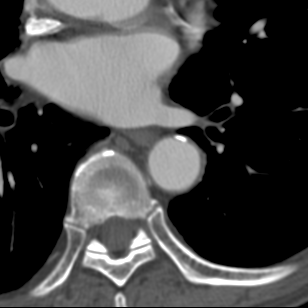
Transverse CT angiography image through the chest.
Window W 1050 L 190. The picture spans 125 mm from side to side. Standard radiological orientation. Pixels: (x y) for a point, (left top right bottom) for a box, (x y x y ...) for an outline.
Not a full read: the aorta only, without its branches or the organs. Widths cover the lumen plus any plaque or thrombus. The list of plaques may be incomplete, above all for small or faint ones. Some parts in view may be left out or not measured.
FINDINGS
Descending thoracic aorta (147 135 204 193): not aneurysmal, dissected or narrowed, 24 x 24 mm. Lumen: (174 165), near 380 HU. Wall calcification: (181 138), along the anterior wall.
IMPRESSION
No aneurysm, dissection or stenosis here. Atherosclerosis, with aortic wall calcification.